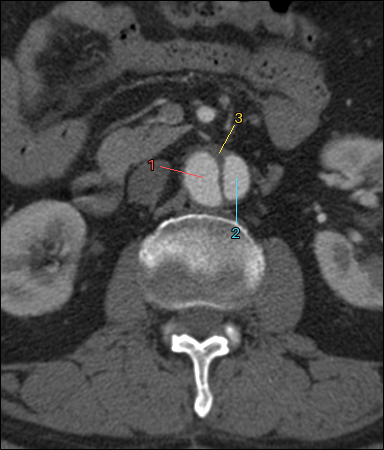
Transverse CT angiogram image through the abdomen.
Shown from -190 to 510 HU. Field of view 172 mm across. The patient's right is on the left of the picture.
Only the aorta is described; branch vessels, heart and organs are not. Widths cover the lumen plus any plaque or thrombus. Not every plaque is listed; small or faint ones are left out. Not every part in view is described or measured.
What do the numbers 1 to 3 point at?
1. False lumen of the abdominal aorta.
2. True lumen of the abdominal aorta.
3. Non-calcified wall material in the abdominal aorta.
Dissection of the abdominal aorta.